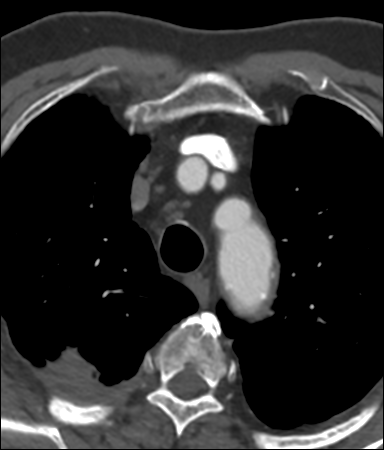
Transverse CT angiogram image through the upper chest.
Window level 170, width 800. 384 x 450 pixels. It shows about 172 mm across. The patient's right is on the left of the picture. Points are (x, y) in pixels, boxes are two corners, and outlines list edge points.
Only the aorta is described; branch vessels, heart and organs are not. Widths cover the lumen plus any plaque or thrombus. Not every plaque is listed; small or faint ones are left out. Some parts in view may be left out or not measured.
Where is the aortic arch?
(219, 200)-(275, 306).
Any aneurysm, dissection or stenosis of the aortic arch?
Single lumen, without aneurysm or stenosis.
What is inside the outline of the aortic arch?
Patent lumen: near 350 HU.
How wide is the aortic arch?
Cut lengthwise, about 22 mm wide.